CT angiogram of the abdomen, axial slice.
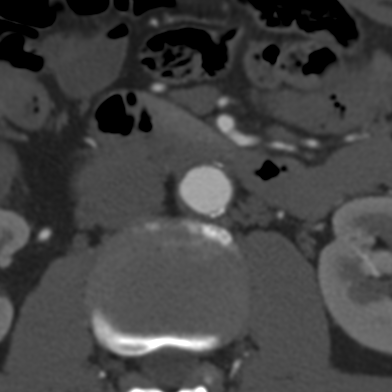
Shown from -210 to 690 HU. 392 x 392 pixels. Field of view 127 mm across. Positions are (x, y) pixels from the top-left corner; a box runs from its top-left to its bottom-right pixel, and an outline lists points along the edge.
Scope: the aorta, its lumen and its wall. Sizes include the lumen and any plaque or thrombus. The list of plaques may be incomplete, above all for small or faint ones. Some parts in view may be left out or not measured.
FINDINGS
Abdominal aorta (179, 161)-(230, 218): not aneurysmal, dissected or narrowed, 18 x 17 mm. Contrast-filled lumen: near 360 HU.
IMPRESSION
No aneurysm, dissection or stenosis here.